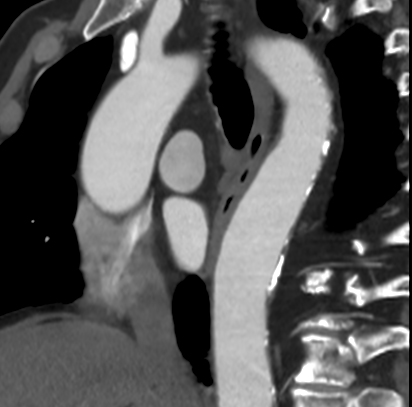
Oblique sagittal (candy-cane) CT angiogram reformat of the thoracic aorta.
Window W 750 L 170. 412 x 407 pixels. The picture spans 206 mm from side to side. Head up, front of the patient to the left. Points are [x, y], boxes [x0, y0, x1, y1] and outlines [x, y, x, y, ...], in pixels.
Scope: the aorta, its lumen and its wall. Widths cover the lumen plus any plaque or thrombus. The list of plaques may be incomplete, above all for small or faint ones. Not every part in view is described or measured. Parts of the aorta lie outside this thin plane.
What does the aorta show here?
Ascending aorta: outline [153, 50, 159, 50, 166, 58, 182, 56, 192, 58, 198, 71, 194, 70, 194, 84, 187, 88, 163, 128, 148, 179, 84, 179, 82, 161, 93, 118, 107, 96, 136, 66, 139, 56]
- finding: no dissection or stenosis seen; the true width is hard to judge on this cut
- size: greatest width here about 34 mm
Aorta from the arch to the descending thoracic part: outline [274, 40, 300, 45, 319, 68, 316, 73, 330, 105, 326, 154, 319, 158, 312, 186, 291, 225, 270, 317, 265, 318, 264, 350, 276, 401, 273, 406, 220, 406, 214, 336, 216, 268, 233, 215, 284, 132, 287, 98, 258, 64, 258, 42]
- finding: wider than usual in the descending part
- size: up to about 31 mm wide on this picture
- non-calcified plaque or thrombus: outline [271, 294, 273, 301, 270, 316, 265, 317, 264, 298], near 50 HU
- calcified plaque: [277, 272]; [308, 190]; [326, 144]